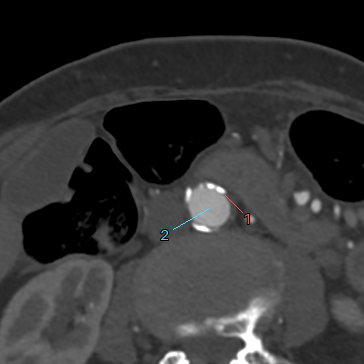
CT angiography of the abdomen, axial slice.
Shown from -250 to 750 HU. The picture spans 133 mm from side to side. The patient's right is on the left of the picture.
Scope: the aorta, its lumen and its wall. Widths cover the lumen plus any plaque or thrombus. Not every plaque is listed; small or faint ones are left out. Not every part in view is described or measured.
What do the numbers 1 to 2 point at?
1. Calcified plaque in the abdominal aorta.
2. Lumen of the abdominal aorta.
No aneurysm, dissection or stenosis here. Atherosclerosis, with calcified plaque.